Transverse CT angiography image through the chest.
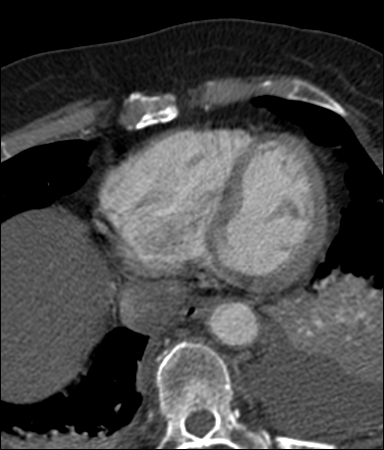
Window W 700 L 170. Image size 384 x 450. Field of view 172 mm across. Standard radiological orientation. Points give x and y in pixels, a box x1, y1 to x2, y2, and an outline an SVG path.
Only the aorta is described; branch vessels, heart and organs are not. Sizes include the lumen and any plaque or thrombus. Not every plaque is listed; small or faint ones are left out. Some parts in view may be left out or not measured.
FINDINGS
Descending aorta x1=210 y1=303 x2=257 y2=344: not aneurysmal, dissected or narrowed, measuring 21 by 19 mm. Patent lumen: about 260 HU.
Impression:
No aneurysm, dissection or stenosis here.